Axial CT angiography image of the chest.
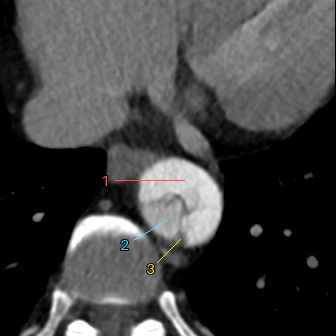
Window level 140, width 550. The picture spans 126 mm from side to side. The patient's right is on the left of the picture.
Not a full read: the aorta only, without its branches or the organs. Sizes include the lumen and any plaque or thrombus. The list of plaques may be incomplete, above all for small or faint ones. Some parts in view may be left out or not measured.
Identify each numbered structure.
1. False lumen of the descending aorta.
2. True lumen of the descending aorta.
3. Non-calcified wall material in the descending aorta.
Dissection of the descending aorta.